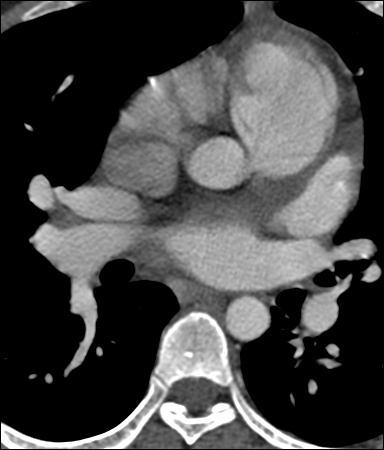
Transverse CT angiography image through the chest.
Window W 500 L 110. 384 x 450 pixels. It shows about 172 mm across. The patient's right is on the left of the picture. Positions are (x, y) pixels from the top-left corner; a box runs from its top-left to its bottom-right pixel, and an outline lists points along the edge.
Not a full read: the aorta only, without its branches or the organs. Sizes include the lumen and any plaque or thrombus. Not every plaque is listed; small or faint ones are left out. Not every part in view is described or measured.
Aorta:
Proximal ascending aorta (191, 140)-(243, 186): unremarkable, 24 x 21 mm.
Descending aorta (227, 297)-(267, 338): normal, about 19 mm across.
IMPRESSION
Normal aorta here.